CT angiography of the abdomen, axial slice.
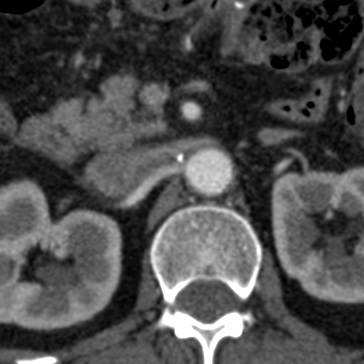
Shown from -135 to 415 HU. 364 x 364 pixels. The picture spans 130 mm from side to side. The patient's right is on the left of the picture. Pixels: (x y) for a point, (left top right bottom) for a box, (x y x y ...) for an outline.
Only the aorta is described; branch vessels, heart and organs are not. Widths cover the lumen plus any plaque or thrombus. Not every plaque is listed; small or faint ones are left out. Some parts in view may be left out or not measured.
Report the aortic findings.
Abdominal aorta: (182 149 232 193)
- finding: single lumen, without aneurysm or stenosis
- size: measuring 18 by 16 mm